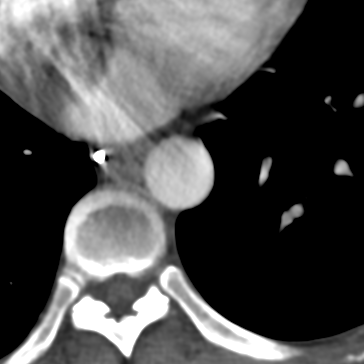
Transverse CT angiogram image through the chest.
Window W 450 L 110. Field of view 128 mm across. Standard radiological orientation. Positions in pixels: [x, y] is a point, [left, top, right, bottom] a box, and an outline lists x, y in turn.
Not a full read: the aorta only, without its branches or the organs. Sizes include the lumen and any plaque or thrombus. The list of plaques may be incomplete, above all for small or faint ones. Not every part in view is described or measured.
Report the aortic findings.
Descending thoracic aorta: [145, 136, 213, 208]
- finding: no aneurysm, dissection or stenosis
- size: about 25 mm across
- non-calcified wall material: [189, 139], on the anterior side, about 70 HU